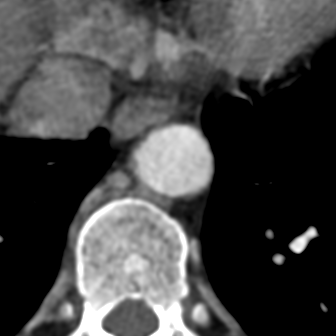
Axial CT angiogram image of the chest.
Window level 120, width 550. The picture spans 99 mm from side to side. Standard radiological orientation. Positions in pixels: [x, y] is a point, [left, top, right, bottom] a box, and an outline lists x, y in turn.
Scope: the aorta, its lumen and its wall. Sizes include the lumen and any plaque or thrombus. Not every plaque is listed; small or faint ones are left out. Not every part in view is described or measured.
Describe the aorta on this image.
Descending aorta: [138, 127, 210, 194]
- finding: no aneurysm, dissection or stenosis
- size: about 21 mm across
- patent lumen: near 280 HU